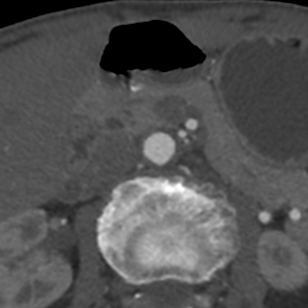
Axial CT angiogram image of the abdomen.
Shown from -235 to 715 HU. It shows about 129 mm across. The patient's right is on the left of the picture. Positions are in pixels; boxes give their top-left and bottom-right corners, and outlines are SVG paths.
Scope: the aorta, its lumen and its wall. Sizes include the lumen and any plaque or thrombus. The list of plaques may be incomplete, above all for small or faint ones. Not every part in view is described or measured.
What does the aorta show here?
[{"segment": "abdominal aorta", "location": "x1=143 y1=133 x2=173 y2=162", "finding": "single lumen, without aneurysm or stenosis", "size": "about 13 mm across"}]